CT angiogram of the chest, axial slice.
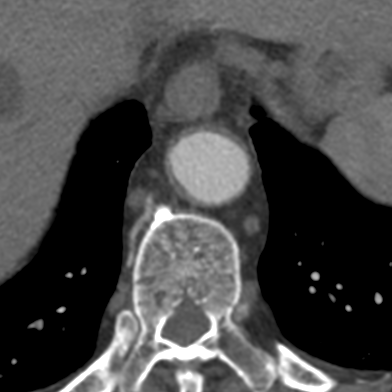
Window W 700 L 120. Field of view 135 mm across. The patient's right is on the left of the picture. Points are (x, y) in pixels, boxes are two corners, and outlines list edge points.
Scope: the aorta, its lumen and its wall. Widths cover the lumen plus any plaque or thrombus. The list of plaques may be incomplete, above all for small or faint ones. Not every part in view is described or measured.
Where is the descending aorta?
(171, 133)-(246, 201).
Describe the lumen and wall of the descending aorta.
Lumen: about 250 HU.
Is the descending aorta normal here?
Single lumen, without aneurysm or stenosis.
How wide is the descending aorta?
26 x 22 mm.